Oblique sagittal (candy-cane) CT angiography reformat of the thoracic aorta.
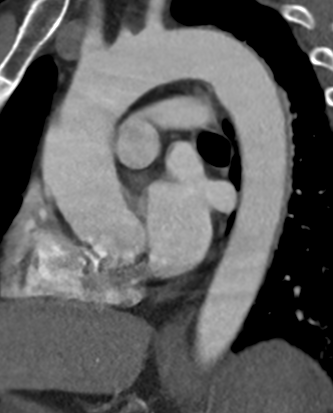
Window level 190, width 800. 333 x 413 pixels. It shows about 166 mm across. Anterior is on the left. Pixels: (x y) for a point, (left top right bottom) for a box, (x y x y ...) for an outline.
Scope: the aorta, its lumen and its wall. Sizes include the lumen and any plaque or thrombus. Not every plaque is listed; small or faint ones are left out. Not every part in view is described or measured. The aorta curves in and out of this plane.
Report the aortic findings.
Aorta from the ascending part to the descending thoracic part (42 29 285 361): borderline in width in the ascending part, below aneurysm size; no dissection or stenosis, greatest width here about 35 mm.